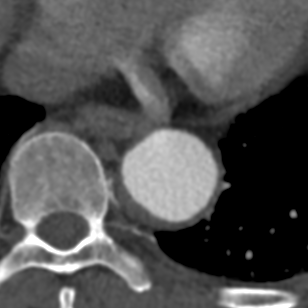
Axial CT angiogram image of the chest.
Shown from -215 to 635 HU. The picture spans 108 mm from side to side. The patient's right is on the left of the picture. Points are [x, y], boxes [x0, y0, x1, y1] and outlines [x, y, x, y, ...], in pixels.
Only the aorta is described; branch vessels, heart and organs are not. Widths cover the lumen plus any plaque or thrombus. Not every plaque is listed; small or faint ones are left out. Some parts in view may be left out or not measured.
FINDINGS
Descending thoracic aorta [123, 130, 217, 228]: mild dilatation, about 34 mm across. Contrast-filled lumen: near 410 HU. Non-calcified wall material: outline [126, 195, 152, 216, 175, 221, 175, 228, 156, 228, 136, 218, 126, 204], on the right posterior side, about 50 HU.
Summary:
Mild dilatation of the descending thoracic aorta. Non-calcified plaque or thrombus.